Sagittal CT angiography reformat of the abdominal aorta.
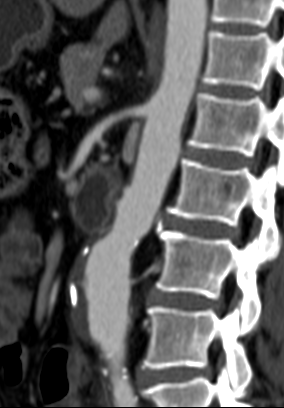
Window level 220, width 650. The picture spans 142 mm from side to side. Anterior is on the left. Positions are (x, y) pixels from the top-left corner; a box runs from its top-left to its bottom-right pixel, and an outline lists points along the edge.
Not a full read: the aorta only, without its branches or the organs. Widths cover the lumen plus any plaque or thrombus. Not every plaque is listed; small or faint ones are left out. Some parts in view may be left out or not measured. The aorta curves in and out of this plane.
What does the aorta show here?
Aorta from the descending thoracic part to the abdominal part: outline (169, 0) (206, 0) (202, 54) (190, 114) (180, 136) (182, 151) (169, 174) (169, 183) (148, 230) (138, 242) (130, 242) (113, 227) (113, 221) (124, 188) (132, 184) (130, 174) (137, 165) (138, 141) (141, 128) (145, 127) (141, 125) (145, 122) (145, 106) (161, 85)
- finding: not aneurysmal, dissected or narrowed
- size: up to about 21 mm wide on this picture
Abdominal aorta: (70, 221)-(137, 375)
- finding: aneurysm
- size: up to about 30 mm wide on this picture
- patent lumen: outline (112, 228) (133, 244) (128, 258) (128, 277) (131, 281) (127, 305) (128, 322) (123, 340) (124, 352) (117, 375) (113, 374) (110, 358) (106, 356) (109, 351) (103, 350) (90, 335) (89, 301) (83, 284) (91, 249), near 310 HU
- non-calcified wall material: outline (81, 252) (89, 254) (82, 282) (88, 301) (88, 337) (76, 325) (78, 321) (73, 319) (75, 307) (79, 305) (78, 284) (70, 276) (73, 274) (75, 262); outline (92, 233) (104, 233) (105, 235) (91, 246) (89, 238); (104, 361)
- calcified plaque: (73, 294); (86, 250); (135, 243)